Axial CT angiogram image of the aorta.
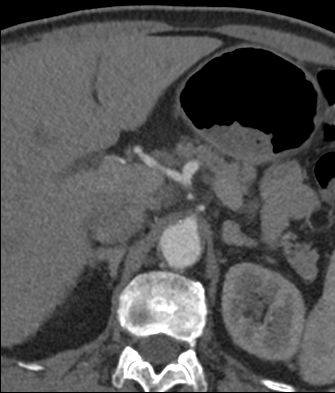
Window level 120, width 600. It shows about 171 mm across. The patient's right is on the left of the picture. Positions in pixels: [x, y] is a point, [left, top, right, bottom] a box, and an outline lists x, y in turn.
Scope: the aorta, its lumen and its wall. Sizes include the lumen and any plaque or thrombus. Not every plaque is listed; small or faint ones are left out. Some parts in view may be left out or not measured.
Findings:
Aorta [159, 219, 203, 268]: single lumen, without aneurysm or stenosis, diameter about 24 mm. Contrast-filled lumen: [180, 245]. Non-calcified plaque or thrombus: [201, 242], on the left side, about 60 HU.
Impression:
No aneurysm, dissection or stenosis here. Atherosclerosis, with non-calcified plaque or thrombus.